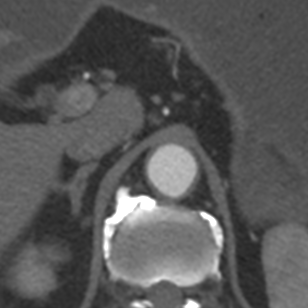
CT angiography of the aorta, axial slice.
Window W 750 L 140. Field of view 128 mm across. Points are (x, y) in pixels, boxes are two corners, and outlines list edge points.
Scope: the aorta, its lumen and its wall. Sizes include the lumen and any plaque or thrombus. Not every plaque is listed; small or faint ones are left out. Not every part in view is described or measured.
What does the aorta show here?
Aorta outline (160, 145) (181, 147) (196, 165) (196, 181) (183, 194) (163, 193) (148, 178) (147, 158): not aneurysmal, dissected or narrowed, measuring 23 by 19 mm. Contrast-filled lumen: about 300 HU.